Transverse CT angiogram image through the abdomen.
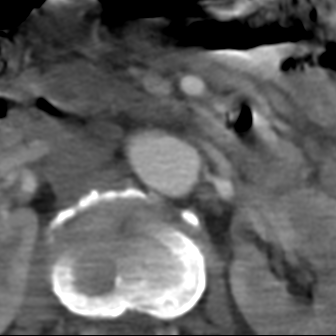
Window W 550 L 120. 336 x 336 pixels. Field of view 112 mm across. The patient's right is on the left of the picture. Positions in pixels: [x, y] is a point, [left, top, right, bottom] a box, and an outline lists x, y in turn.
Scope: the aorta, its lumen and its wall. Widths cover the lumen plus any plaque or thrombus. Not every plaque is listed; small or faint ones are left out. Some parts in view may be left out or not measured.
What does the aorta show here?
Abdominal aorta [129, 136, 198, 195]: no aneurysm, dissection or stenosis, about 18 mm wide, cut at a slant.